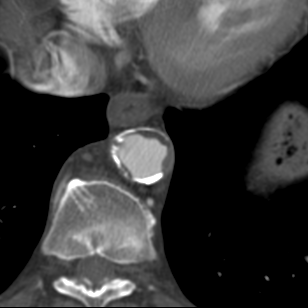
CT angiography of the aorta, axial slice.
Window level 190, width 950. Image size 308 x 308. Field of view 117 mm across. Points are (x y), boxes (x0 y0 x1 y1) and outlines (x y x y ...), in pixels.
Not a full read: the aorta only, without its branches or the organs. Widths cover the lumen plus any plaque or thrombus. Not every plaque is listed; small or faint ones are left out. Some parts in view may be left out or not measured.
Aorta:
Aorta (111 125 173 182): non-enhancing thickening of the wall, diameter about 23 mm. Lumen: outline (129 134 155 139 166 146 161 171 144 177 131 176 132 171 121 162 118 154), taking 50% of the vessel's area, near 360 HU. Wall thickening: outline (140 128 149 128 153 132 157 130 170 138 173 161 167 174 162 171 167 146 155 138 144 138 137 133), on the left side. Wall calcification: (116 159), along the right wall; (119 138), along the right anterior wall; (156 177), on the posterior side.
Summary:
Non-enhancing wall thickening of the aorta. Aortic wall calcification.